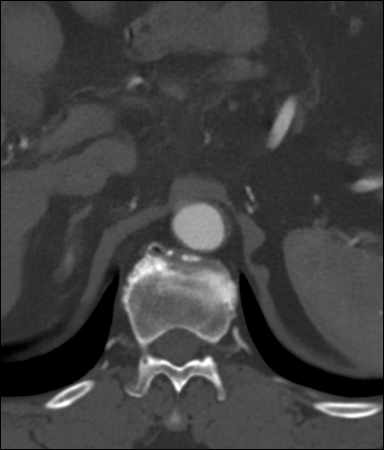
Axial CT angiogram image of the aorta.
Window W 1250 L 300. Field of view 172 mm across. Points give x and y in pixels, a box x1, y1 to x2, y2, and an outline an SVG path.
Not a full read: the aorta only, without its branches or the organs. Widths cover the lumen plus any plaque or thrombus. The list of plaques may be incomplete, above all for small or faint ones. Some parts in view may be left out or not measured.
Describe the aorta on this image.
Aorta: outline M194 201L220 209L228 220L227 239L213 251H198L186 246L174 233L173 219L176 207L180 203Z
- finding: not aneurysmal, dissected or narrowed
- size: measuring 27 by 22 mm
- lumen: about 470 HU